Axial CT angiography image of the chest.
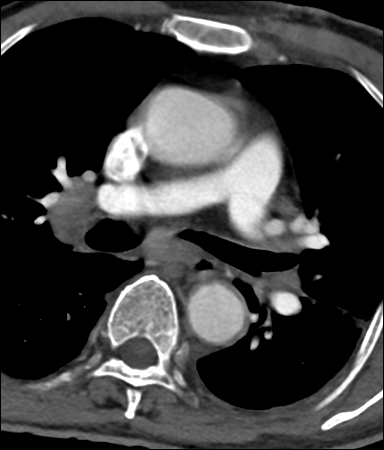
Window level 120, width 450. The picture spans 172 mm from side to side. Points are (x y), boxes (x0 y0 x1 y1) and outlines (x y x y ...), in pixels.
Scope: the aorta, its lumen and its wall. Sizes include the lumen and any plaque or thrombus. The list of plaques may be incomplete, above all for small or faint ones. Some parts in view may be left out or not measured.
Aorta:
Proximal ascending aorta (140 87 237 165): borderline calibre; not dissected or narrowed, short axis about 35 mm (oblique cut).
Descending thoracic aorta (186 282 246 342): single lumen, without aneurysm or stenosis, 28 x 27 mm.
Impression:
Borderline calibre of the proximal ascending aorta.